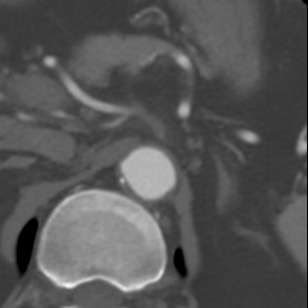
Axial CT angiography image of the aorta.
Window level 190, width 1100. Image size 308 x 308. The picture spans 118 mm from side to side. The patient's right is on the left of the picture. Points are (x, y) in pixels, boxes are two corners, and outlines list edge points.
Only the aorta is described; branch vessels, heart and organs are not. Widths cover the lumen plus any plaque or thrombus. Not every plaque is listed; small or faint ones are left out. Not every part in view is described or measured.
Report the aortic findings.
[{"segment": "aorta", "location": "(119, 145)-(177, 200)", "finding": "single lumen, without aneurysm or stenosis", "size": "about 22 mm across", "patent lumen": "about 420 HU"}]